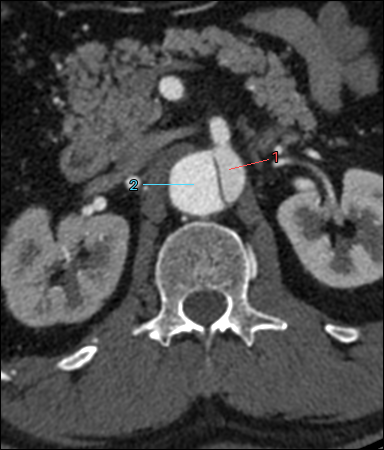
Axial CT angiogram image of the aorta.
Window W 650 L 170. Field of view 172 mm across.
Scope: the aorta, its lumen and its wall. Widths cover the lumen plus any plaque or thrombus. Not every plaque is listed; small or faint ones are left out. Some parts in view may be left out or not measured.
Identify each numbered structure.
1. True lumen of the aorta.
2. False lumen of the aorta.
Dissection of the aorta.